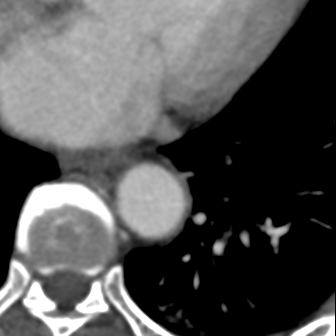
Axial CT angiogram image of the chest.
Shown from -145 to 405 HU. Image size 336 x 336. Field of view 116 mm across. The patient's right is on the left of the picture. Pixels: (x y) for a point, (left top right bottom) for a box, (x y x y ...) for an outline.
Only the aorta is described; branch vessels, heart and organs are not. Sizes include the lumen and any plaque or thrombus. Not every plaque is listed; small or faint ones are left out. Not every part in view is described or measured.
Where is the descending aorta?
Outline (141 167 164 171 182 194 182 210 178 218 160 234 139 232 121 212 121 183 131 171).
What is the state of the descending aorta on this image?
Normal.
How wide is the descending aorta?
About 23 mm across.
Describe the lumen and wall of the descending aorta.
Lumen: near 250 HU.